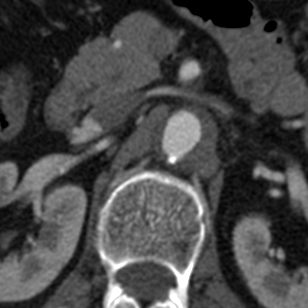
Transverse CT angiography image through the abdomen.
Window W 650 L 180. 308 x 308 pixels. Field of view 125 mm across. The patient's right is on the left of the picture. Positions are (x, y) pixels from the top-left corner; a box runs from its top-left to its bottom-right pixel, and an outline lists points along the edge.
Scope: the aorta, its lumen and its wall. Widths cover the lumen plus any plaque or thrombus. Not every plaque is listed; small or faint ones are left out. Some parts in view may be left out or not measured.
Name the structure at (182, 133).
Patent lumen of the abdominal aorta.
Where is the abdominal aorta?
(155, 107)-(218, 167).
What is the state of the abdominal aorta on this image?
Non-enhancing wall thickening beside a narrowed lumen.
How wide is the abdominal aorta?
Measuring 28 by 23 mm.
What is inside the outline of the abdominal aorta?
Patent lumen: outline (179, 112) (191, 113) (200, 125) (198, 140) (181, 157) (173, 153) (169, 155) (163, 148) (164, 131) (169, 119), taking 40% of the vessel's area, near 290 HU. Wall thickening: (161, 154), on the right side; (206, 143), along the left wall. Wall calcification: (172, 159), on the right posterior side.